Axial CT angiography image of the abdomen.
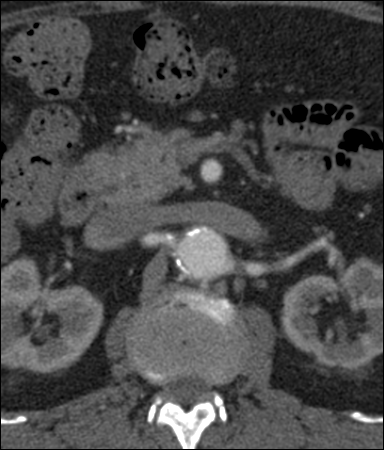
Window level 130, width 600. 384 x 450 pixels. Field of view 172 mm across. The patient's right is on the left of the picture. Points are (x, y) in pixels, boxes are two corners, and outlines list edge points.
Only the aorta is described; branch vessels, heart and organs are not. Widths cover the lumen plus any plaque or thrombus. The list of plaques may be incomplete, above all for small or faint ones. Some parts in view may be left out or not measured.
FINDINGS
Abdominal aorta outline (198, 225) (212, 228) (222, 238) (231, 259) (229, 270) (208, 279) (184, 276) (177, 264) (176, 240): single lumen, without aneurysm or stenosis, diameter about 25 mm. Contrast-filled lumen: outline (207, 228) (212, 228) (222, 238) (226, 254) (231, 260) (231, 268) (208, 279) (194, 278) (187, 275) (189, 266) (185, 265) (186, 255) (180, 254) (176, 243) (184, 238) (195, 240) (199, 236) (204, 236). Calcified plaque: (178, 262), on the right side; (196, 231), on the anterior side.
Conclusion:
No aneurysm, dissection or stenosis here. Aortic wall calcification.